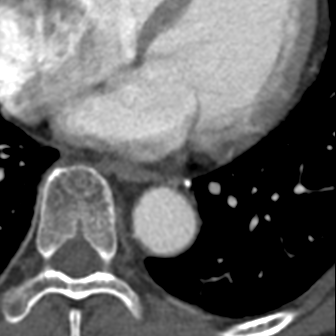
Axial CT angiogram image of the chest.
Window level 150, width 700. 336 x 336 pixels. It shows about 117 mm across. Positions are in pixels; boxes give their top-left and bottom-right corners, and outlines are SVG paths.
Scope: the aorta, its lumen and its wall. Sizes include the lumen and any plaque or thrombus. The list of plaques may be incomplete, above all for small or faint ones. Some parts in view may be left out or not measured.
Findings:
Descending aorta outline M153 187L174 189L194 212L192 238L172 254L151 252L134 234L135 207Z: single lumen, without aneurysm or stenosis, measuring 24 by 21 mm.
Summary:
No aneurysm, dissection or stenosis here.